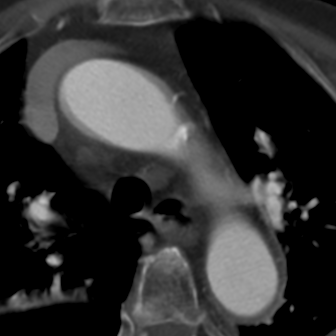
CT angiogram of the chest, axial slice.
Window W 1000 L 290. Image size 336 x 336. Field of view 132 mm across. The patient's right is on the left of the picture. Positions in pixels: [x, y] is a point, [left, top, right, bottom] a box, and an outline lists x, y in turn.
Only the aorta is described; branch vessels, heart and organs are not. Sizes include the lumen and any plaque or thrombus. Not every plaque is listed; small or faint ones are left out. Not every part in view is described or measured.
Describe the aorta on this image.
Ascending aorta [60, 60, 188, 155]: single lumen, without aneurysm or stenosis, seen along its length, about 30 mm in width. Calcified plaque: [183, 130].
Descending aorta [207, 221, 276, 314]: single lumen, without aneurysm or stenosis, about 26 mm wide, cut at a slant.